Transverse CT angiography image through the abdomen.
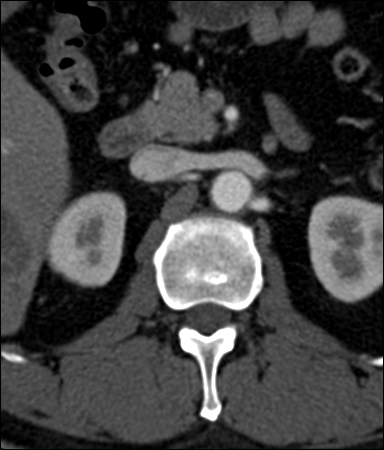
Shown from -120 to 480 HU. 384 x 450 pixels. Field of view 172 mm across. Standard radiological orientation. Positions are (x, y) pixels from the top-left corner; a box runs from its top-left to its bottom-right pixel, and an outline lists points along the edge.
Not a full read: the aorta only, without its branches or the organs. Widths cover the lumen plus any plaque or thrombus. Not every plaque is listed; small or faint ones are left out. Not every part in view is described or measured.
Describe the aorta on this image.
Abdominal aorta (209, 171)-(254, 215): single lumen, without aneurysm or stenosis, 20 x 20 mm.